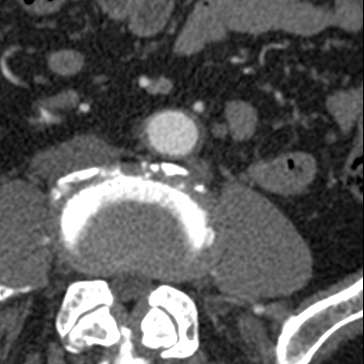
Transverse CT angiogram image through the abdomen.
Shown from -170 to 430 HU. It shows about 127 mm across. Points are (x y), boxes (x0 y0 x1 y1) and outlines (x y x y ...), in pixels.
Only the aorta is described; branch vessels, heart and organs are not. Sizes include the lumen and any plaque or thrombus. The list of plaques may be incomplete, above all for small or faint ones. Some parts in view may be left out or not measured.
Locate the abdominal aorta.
Outline (163 111 183 113 195 123 197 140 187 154 169 156 150 144 148 121).
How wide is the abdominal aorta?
Measuring 18 by 16 mm.
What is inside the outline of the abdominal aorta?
Patent lumen: about 270 HU.
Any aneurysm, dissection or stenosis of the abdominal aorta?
Single lumen, without aneurysm or stenosis.